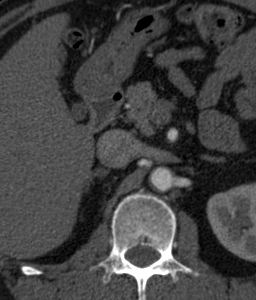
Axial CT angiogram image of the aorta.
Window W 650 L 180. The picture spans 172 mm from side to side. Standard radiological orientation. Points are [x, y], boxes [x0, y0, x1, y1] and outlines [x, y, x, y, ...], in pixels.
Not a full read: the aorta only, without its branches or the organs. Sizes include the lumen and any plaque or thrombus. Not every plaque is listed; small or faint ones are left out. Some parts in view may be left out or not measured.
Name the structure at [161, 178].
Lumen of the aorta.
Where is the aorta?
Outline [157, 167, 165, 167, 173, 175, 173, 183, 165, 191, 157, 191, 149, 183, 149, 175].
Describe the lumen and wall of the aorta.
Lumen: outline [159, 168, 168, 171, 171, 177, 170, 186, 164, 189, 157, 187, 152, 181, 152, 175].
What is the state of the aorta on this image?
No aneurysm, dissection or stenosis.
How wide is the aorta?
Measuring 17 by 17 mm.